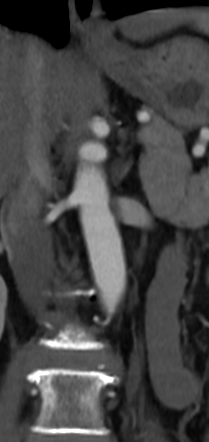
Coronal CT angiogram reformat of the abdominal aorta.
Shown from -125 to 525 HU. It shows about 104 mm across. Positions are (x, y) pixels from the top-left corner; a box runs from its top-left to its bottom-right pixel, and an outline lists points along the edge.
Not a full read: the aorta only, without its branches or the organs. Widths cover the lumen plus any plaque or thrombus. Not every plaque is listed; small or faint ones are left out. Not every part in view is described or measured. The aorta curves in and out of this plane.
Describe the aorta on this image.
Abdominal aorta outline (84, 167) (94, 167) (104, 180) (109, 213) (113, 217) (120, 238) (125, 272) (124, 285) (112, 309) (107, 308) (95, 280) (85, 228) (82, 224) (82, 207) (78, 204) (76, 181) (79, 170): not aneurysmal, dissected or narrowed, up to about 16 mm wide on this picture.